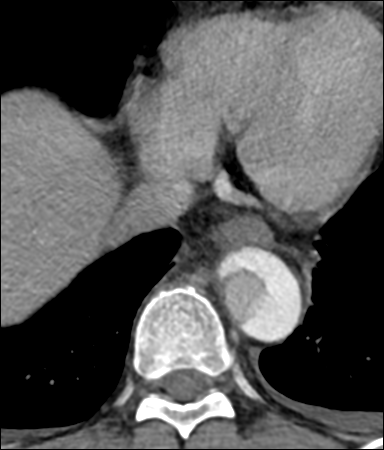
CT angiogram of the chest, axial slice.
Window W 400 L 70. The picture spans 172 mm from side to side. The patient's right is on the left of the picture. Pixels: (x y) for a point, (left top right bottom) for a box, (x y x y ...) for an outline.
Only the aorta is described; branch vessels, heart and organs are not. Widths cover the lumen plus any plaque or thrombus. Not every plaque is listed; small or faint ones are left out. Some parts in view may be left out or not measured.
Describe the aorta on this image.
Descending aorta: (219 248 300 341)
- finding: dissection, with two lumens
- size: about 32 mm wide, cut at a slant
- true lumen: outline (239 272 243 272 251 279 261 279 260 293 254 303 249 300 246 302 252 305 252 308 243 320 235 318 227 304 228 282 233 277 237 278), on the right side
- false lumen: (276 311), about 210 HU